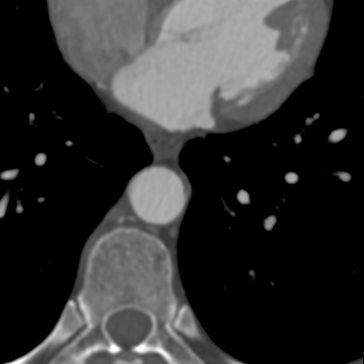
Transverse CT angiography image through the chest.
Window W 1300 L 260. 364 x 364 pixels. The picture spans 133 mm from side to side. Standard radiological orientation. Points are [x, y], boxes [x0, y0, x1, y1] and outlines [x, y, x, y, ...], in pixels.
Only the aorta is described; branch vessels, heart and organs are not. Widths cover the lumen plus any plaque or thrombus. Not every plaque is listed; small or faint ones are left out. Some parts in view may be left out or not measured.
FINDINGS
Descending thoracic aorta [130, 167, 189, 224]: no aneurysm, dissection or stenosis, measuring 22 by 21 mm. Non-calcified wall material: [186, 186], on the left side.
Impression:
No aneurysm, dissection or stenosis here. Atherosclerosis, with non-calcified plaque or thrombus.